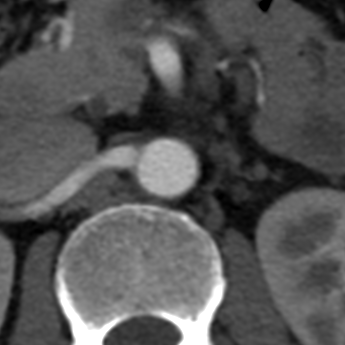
Transverse CT angiogram image through the abdomen.
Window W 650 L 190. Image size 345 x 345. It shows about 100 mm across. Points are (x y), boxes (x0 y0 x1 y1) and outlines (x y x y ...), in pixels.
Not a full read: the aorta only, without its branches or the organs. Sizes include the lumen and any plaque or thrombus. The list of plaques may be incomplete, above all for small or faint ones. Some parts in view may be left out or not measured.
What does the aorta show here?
Abdominal aorta: (134 141 195 195)
- finding: normal
- size: 18 x 16 mm
- contrast-filled lumen: near 310 HU